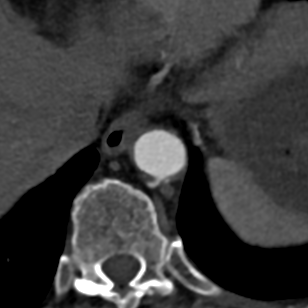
CT angiography of the chest, axial slice.
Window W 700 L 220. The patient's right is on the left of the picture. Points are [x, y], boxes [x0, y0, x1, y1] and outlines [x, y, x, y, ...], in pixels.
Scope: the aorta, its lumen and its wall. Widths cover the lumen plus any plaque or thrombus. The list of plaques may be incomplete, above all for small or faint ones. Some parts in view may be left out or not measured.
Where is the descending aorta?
[135, 130, 184, 178].
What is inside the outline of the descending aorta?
Contrast-filled lumen: near 360 HU.
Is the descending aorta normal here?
Not aneurysmal, dissected or narrowed.